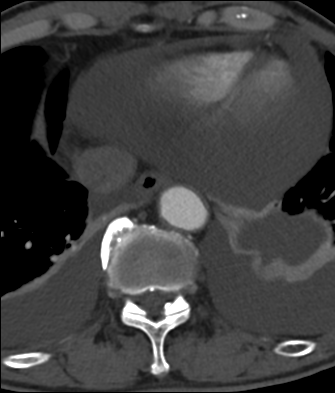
Axial CT angiography image of the aorta.
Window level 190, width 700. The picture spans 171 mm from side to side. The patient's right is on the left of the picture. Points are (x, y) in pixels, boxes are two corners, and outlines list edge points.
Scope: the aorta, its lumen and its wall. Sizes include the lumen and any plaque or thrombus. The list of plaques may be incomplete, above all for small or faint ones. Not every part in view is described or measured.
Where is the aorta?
Outline (173, 185) (189, 186) (201, 199) (205, 216) (197, 227) (173, 227) (161, 218) (159, 213) (160, 196).
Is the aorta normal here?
No aneurysm, dissection or stenosis.
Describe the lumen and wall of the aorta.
Contrast-filled lumen: about 290 HU.
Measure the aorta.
25 x 22 mm.